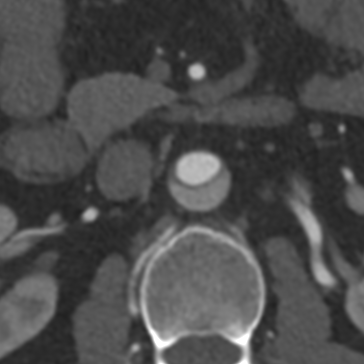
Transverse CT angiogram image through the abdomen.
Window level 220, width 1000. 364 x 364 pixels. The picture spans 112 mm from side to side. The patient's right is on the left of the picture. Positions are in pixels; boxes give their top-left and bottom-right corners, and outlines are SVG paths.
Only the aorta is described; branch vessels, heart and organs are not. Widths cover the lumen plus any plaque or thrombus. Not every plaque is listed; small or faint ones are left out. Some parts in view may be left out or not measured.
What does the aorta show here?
[{"segment": "abdominal aorta", "location": "x1=172 y1=153 x2=226 y2=208", "finding": "dissection, with two lumens", "size": "about 17 mm across", "true lumen": "outline M188 153H208L219 159V171L210 182L201 180L193 187L177 178V162Z, on the anterior side, about 440 HU", "false lumen": "outline M220 177L226 179V188L215 206L188 208L173 193L177 188L215 187Z, on the posterior side, about 210 HU"}]